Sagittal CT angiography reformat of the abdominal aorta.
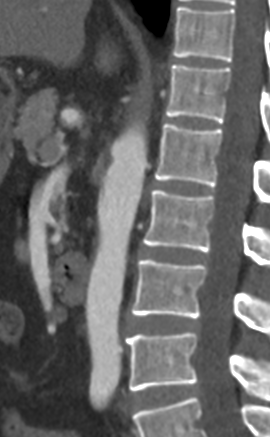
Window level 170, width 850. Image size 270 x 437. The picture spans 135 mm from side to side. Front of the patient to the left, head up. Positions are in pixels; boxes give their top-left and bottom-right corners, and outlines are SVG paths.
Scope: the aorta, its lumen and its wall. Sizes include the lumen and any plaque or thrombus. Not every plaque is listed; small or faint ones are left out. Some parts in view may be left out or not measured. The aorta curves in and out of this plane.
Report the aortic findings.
Abdominal aorta outline M132 128H139L144 137L148 165L143 173L124 256L116 325L120 347L119 376L115 386H91L93 362L86 301L95 261L89 257L99 221L98 202L104 189V178L113 162L112 147Z: single lumen, without aneurysm or stenosis, greatest width here about 19 mm. Non-calcified plaque or thrombus: (x=96, y=240), about 50 HU.